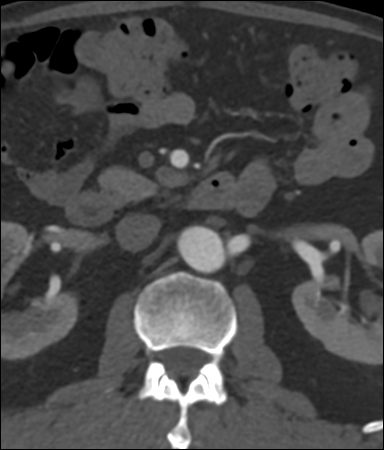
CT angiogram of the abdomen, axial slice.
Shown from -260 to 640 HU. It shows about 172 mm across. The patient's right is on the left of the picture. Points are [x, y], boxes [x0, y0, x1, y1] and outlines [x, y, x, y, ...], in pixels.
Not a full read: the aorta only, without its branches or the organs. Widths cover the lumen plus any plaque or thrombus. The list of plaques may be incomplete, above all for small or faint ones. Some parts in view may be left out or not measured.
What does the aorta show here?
Abdominal aorta [179, 227, 225, 270]: unremarkable, measuring 22 by 18 mm.